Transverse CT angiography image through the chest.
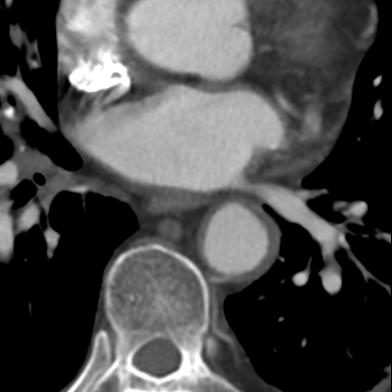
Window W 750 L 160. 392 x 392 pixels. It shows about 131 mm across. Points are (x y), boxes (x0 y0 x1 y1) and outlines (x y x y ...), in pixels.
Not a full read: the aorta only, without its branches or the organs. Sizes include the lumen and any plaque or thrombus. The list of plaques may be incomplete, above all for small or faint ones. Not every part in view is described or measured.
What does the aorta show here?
Descending thoracic aorta (204 204 275 279): single lumen, without aneurysm or stenosis, diameter about 25 mm. Contrast-filled lumen: (235 242). Non-calcified wall material: outline (243 204 251 204 267 216 273 226 275 246 271 260 260 273 250 279 230 279 232 272 250 270 266 252 266 232 256 218 242 208), on the left side, about 50 HU.